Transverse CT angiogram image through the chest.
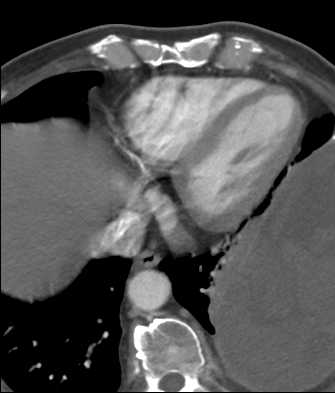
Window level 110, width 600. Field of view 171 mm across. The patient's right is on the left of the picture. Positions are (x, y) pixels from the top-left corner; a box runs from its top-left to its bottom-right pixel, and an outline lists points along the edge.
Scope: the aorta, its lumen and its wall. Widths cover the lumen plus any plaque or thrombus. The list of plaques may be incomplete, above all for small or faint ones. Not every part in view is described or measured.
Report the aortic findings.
[{"segment": "descending thoracic aorta", "location": "(128, 271)-(169, 309)", "finding": "single lumen, without aneurysm or stenosis", "size": "22 x 20 mm"}]